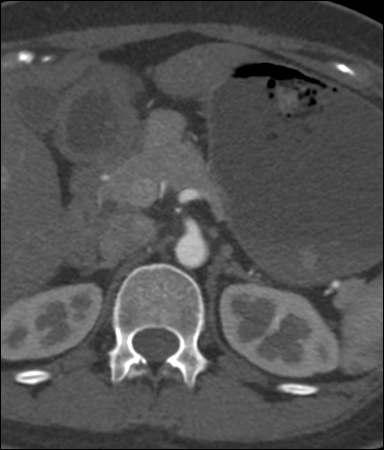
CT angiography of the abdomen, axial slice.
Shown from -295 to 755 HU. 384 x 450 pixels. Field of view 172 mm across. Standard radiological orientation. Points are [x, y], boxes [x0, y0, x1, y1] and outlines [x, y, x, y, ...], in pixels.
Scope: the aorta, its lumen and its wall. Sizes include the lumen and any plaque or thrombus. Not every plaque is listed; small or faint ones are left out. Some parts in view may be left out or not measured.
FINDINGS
Abdominal aorta outline [189, 227, 198, 229, 206, 248, 206, 255, 197, 266, 186, 266, 177, 257, 177, 243]: normal, about 13 mm wide, cut at a slant.
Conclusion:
Normal aorta here.